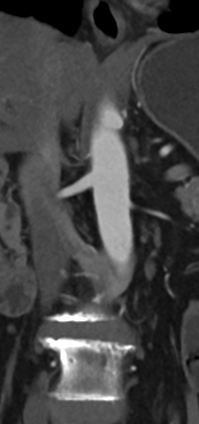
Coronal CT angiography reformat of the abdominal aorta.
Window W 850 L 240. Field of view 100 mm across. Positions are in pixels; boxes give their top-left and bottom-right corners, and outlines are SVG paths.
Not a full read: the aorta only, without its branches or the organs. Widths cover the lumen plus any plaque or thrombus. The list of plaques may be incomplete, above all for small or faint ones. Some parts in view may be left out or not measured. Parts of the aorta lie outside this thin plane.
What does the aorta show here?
Abdominal aorta outline M103 106L116 108L122 121L121 126L114 131L124 150L128 175L131 245L125 263L114 261L105 247L95 206L94 188L86 180V176L93 170V159L90 153L92 139L94 131L100 126V113Z: not aneurysmal, dissected or narrowed, cut off-center by this plane.